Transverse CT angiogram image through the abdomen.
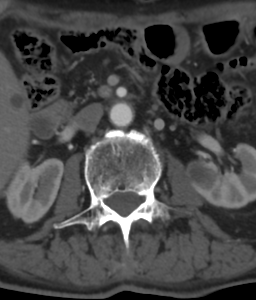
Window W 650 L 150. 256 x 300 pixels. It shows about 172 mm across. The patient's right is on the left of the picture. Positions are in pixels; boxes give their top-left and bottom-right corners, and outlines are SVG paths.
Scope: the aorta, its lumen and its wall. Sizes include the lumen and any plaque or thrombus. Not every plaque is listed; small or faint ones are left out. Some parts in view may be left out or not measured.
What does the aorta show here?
Abdominal aorta x1=108 y1=101 x2=134 y2=127: no aneurysm, dissection or stenosis, 19 x 18 mm. Patent lumen: outline M117 103H125L131 110L132 117L126 125L118 126L110 118V111Z.